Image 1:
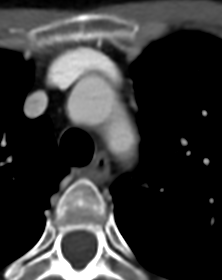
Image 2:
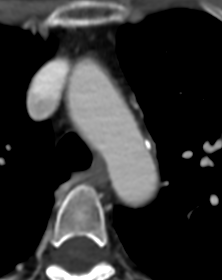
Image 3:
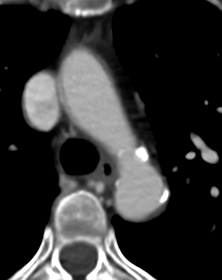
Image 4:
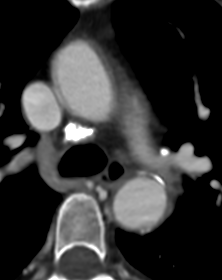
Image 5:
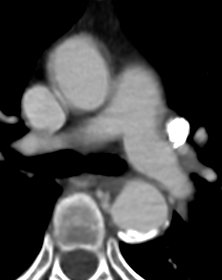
Axial CT angiogram series of the aorta from top to bottom.
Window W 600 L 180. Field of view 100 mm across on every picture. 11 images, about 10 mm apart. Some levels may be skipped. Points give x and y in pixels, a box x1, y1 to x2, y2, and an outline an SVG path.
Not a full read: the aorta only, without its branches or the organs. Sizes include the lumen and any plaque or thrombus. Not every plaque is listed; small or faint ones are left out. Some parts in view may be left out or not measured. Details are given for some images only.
Image 1. Aortic arch outline M87 74L101 77L114 93V99L123 111L133 136V142L127 151L116 152L110 147L105 121L88 124L75 121L70 116L69 98Z: no aneurysm, dissection or stenosis, seen along its length, about 19 mm in width.
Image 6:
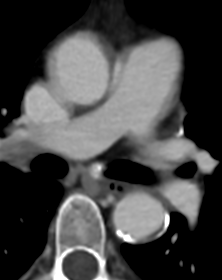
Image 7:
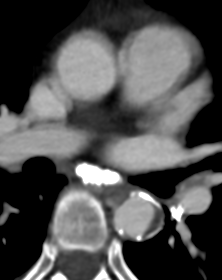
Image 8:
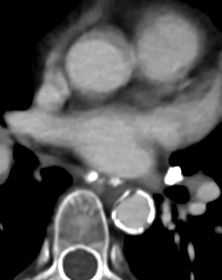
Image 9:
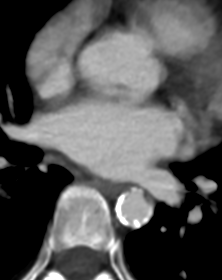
Image 8. Descending aorta x1=112 y1=189 x2=156 y2=233: no aneurysm, dissection or stenosis, measuring 20 by 19 mm. Patent lumen: (x=134, y=212). Wall calcification: (x=117, y=223), along the right posterior wall; (x=126, y=193), along the right anterior wall; (x=151, y=216), along the left wall.
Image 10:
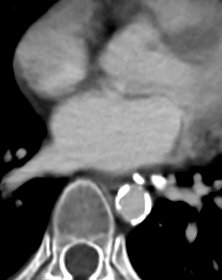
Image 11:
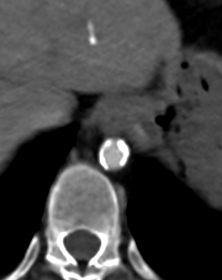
Image 11. Aorta x1=100 y1=140 x2=130 y2=167: single lumen, without aneurysm or stenosis, measuring 14 by 13 mm. Patent lumen: (x=115, y=156). Wall calcification: (x=102, y=160), along the right wall; (x=122, y=146), along the left anterior wall.
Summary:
No aneurysm, dissection or stenosis on these images. Atherosclerosis, with aortic wall calcification.